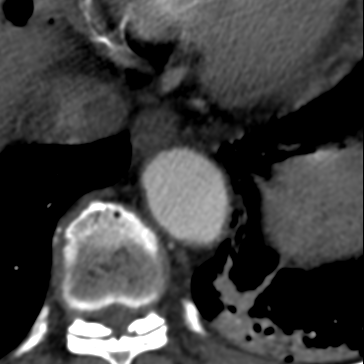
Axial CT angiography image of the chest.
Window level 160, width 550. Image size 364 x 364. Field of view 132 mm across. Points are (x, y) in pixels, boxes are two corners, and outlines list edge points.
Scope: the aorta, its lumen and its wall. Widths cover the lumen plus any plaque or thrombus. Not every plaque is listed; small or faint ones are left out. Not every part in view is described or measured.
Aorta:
Descending thoracic aorta (140, 148)-(232, 249): no aneurysm, dissection or stenosis, short axis about 30 mm (oblique cut).
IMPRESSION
No aneurysm, dissection or stenosis here.